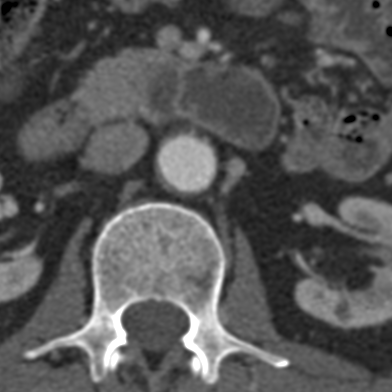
Axial CT angiography image of the abdomen.
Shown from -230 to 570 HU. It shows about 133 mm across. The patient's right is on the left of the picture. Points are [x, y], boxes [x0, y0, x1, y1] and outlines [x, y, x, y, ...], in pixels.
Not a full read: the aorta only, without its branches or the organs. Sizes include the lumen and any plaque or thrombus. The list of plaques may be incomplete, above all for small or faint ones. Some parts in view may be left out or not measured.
Aorta:
Abdominal aorta [155, 137, 214, 195]: not aneurysmal, dissected or narrowed, measuring 21 by 20 mm.
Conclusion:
No aneurysm, dissection or stenosis here.